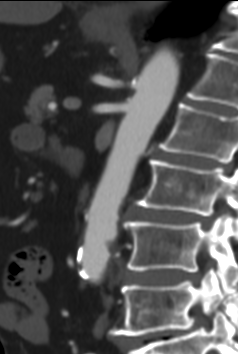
Sagittal CT angiography reformat of the abdominal aorta.
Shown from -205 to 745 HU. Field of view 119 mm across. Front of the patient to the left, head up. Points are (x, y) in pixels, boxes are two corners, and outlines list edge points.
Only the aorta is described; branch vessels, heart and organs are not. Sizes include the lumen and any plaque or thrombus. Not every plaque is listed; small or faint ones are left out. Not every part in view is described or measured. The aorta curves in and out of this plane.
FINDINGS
Aorta from the diaphragm to the abdominal part outline (159, 51) (179, 54) (180, 77) (166, 110) (134, 165) (120, 202) (122, 217) (120, 235) (113, 244) (113, 275) (100, 285) (84, 283) (75, 261) (79, 238) (85, 230) (83, 214) (94, 199) (118, 128) (125, 117) (123, 100) (135, 93) (130, 80) (140, 74): no aneurysm, dissection or stenosis, greatest width here about 20 mm. Non-calcified plaque or thrombus: outline (109, 258) (112, 259) (113, 275) (100, 285) (86, 283) (87, 280) (98, 281) (100, 279); (111, 248); (176, 55). Calcified plaque: (79, 256); (83, 274); (134, 82).
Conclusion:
No aneurysm, dissection or stenosis here. Atherosclerosis, with calcified plaque and non-calcified plaque or thrombus.